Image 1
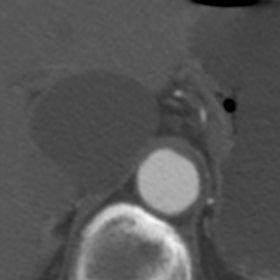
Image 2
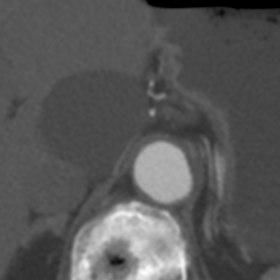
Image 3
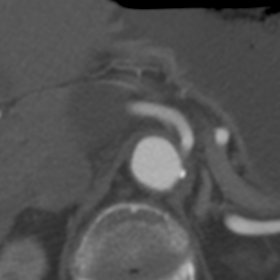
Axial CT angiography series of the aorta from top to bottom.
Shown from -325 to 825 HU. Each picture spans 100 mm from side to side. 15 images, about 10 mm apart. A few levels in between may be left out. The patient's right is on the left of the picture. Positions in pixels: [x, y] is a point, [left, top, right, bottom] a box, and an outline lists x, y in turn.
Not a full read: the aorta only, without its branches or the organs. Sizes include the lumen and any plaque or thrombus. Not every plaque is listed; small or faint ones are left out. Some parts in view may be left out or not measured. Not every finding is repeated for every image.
Image 1. Aorta [136, 148, 199, 214]: not aneurysmal, dissected or narrowed, about 23 mm across.
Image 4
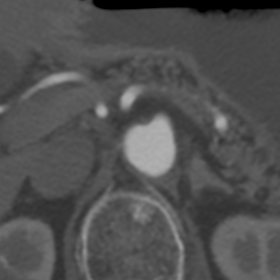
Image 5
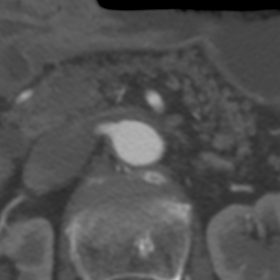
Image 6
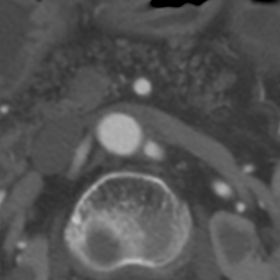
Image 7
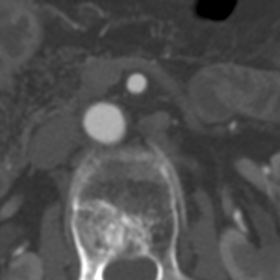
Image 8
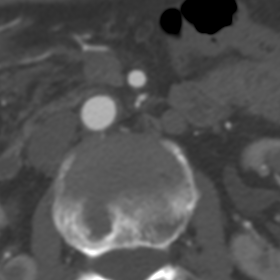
Image 5. Abdominal aorta [108, 119, 163, 165]: no aneurysm, dissection or stenosis, short axis about 16 mm (oblique cut).
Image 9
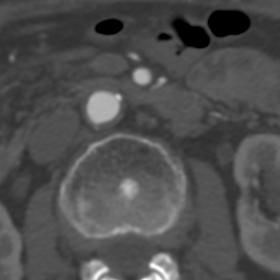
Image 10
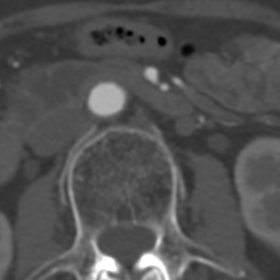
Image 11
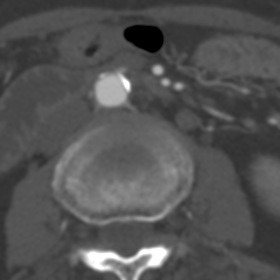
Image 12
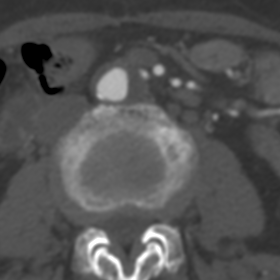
Image 12. Abdominal aorta [95, 67, 143, 101]: single lumen, without aneurysm or stenosis, short axis about 12 mm (oblique cut). Patent lumen: [117, 78]. Non-calcified plaque or thrombus: [136, 86], on the left side.
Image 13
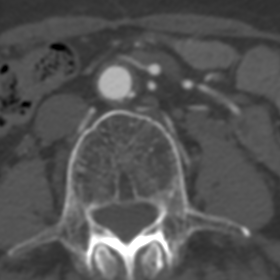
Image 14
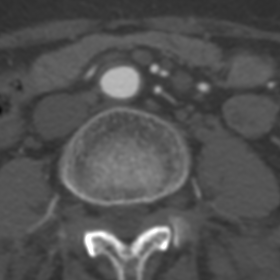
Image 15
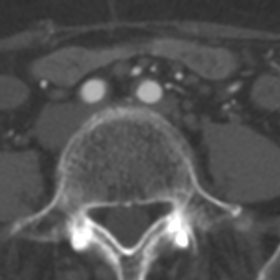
Image 13. Abdominal aorta [99, 65, 135, 101]: no aneurysm, dissection or stenosis, diameter about 13 mm.
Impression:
No aneurysm, dissection or stenosis on these images. Atherosclerosis, with calcified and non-calcified wall material.